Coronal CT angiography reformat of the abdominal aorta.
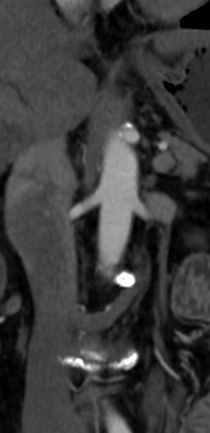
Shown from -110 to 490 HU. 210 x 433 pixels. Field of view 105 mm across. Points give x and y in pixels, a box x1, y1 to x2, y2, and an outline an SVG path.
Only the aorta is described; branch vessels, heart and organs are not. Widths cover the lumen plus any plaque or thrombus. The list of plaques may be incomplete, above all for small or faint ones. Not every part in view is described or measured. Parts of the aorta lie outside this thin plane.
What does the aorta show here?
Abdominal aorta outline M121 125H131L130 131L135 135L133 140L126 141L125 144L136 163L137 203L130 212L126 236L116 260L107 261L101 247L100 227L103 204L99 200V187L102 183L107 150L111 140L115 139V132Z: not aneurysmal, dissected or narrowed, greatest width here about 18 mm. Calcified plaque: (x=128, y=125).